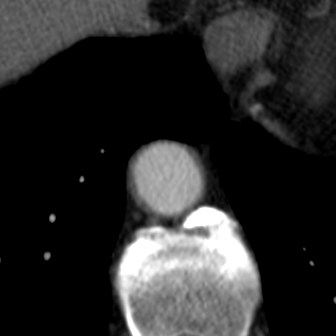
CT angiogram of the chest, axial slice.
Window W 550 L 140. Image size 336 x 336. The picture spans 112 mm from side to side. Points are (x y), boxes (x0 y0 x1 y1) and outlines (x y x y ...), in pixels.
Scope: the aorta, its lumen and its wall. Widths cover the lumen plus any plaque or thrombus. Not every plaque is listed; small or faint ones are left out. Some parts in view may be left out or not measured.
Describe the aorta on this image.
Descending aorta: outline (157 144 173 144 183 150 200 175 198 194 181 211 157 211 138 192 136 165 140 157)
- finding: no aneurysm, dissection or stenosis
- size: 24 x 21 mm